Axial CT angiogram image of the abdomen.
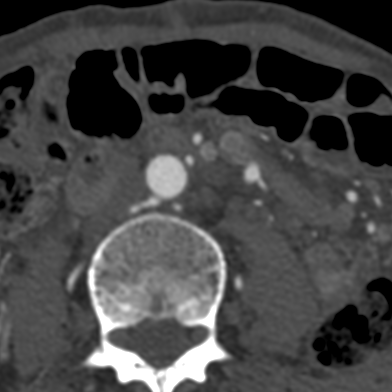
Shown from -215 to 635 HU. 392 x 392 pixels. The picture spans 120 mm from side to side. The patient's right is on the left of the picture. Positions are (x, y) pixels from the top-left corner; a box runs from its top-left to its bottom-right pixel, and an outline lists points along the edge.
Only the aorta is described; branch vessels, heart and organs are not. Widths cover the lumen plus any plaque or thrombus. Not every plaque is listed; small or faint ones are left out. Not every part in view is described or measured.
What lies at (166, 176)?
Contrast-filled lumen of the abdominal aorta.
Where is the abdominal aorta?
(147, 156)-(185, 196).
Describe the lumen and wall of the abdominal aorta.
Contrast-filled lumen: about 420 HU.
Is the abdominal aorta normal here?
Single lumen, without aneurysm or stenosis.
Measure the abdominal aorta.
13 x 12 mm.